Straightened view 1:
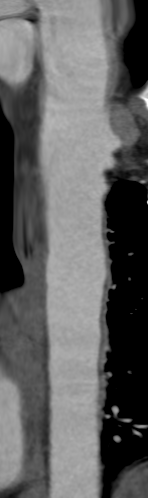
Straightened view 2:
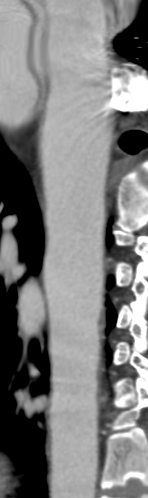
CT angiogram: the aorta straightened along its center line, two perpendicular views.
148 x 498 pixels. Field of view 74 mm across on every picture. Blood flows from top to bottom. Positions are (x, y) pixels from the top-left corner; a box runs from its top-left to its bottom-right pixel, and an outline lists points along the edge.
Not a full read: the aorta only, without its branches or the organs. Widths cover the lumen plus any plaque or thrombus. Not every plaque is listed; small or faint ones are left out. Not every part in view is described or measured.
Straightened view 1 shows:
[{"segment": "aorta from the ascending part to the descending thoracic part", "location": "(36, 0)-(120, 497)", "finding": "mildly dilated in the arch", "size": "greatest width here about 35 mm"}]
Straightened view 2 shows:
[{"segment": "aorta from the ascending part to the descending thoracic part", "location": "(41, 0)-(109, 497)", "finding": "no aneurysm, dissection or stenosis", "size": "greatest width here about 33 mm"}]
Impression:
Mild dilatation of the aortic arch.